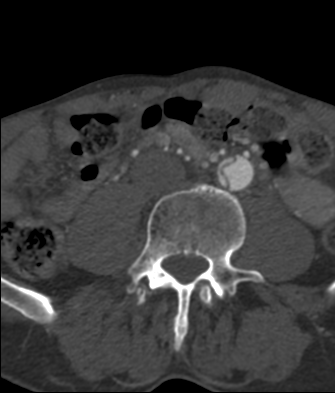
Axial CT angiogram image of the abdomen.
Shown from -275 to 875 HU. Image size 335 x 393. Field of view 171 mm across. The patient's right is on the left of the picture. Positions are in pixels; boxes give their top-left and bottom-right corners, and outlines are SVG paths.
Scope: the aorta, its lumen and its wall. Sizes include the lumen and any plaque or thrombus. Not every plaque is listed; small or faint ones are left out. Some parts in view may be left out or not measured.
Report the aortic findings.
Abdominal aorta outline M237 155L248 157L253 166L252 180L243 189L229 190L219 181L217 168L223 160Z: dissected, with a true and a false lumen, diameter about 19 mm. True lumen: outline M229 157L232 160L229 164H224L220 172L224 181L222 184L219 181L217 168L223 160Z, along the right wall. False lumen: outline M237 155L247 156L253 166V175L252 180L243 189L230 190L224 180L223 166L230 165L233 160H236Z, near 440 HU.